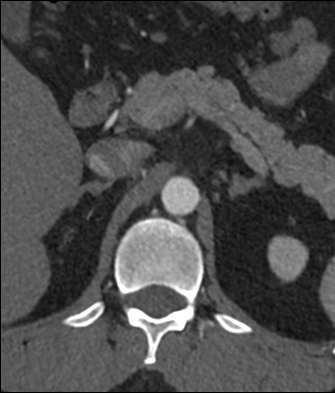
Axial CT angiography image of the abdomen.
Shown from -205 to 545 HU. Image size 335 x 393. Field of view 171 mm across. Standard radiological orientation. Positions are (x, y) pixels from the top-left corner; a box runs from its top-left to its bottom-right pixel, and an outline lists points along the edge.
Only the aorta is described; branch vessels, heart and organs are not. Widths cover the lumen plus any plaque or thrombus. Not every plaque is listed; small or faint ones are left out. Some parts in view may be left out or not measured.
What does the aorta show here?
Abdominal aorta: (162, 178)-(198, 214)
- finding: normal
- size: 19 x 19 mm